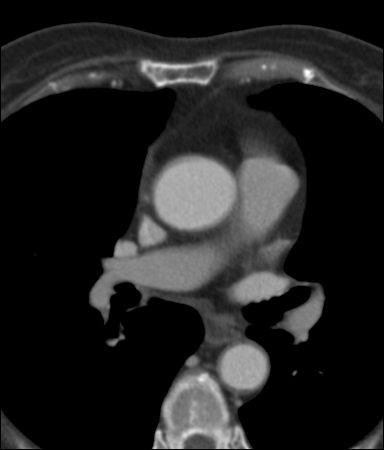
Axial CT angiogram image of the chest.
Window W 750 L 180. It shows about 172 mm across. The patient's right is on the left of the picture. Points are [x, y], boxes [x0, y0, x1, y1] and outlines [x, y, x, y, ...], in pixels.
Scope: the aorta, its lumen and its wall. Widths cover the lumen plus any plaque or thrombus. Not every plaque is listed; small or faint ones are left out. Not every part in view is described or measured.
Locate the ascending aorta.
[156, 161, 233, 227].
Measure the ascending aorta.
About 33 mm across.
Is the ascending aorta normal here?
Not aneurysmal, dissected or narrowed.
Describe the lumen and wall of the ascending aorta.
Lumen: near 300 HU.
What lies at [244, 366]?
Lumen of the descending aorta.
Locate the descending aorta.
[222, 345, 266, 387].
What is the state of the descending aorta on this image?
Not aneurysmal, dissected or narrowed.
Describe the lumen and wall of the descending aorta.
Lumen: about 290 HU.
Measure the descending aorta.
20 x 19 mm.